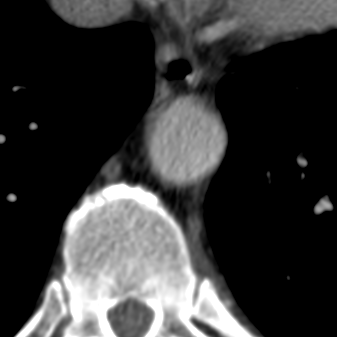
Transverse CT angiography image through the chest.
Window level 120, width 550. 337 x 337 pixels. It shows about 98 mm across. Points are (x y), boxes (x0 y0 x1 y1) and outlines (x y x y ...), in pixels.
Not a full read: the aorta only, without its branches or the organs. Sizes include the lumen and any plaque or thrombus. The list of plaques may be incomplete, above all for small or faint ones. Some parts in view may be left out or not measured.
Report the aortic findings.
Descending aorta: (147 98 221 182)
- finding: not aneurysmal, dissected or narrowed
- size: measuring 25 by 22 mm
- contrast-filled lumen: (187 143), near 170 HU
- non-calcified wall material: outline (168 100 173 100 173 106 157 124 155 135 147 138 151 115), on the right anterior side; outline (186 98 204 102 217 120 186 106), on the left anterior side